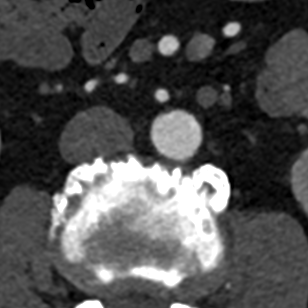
Transverse CT angiography image through the abdomen.
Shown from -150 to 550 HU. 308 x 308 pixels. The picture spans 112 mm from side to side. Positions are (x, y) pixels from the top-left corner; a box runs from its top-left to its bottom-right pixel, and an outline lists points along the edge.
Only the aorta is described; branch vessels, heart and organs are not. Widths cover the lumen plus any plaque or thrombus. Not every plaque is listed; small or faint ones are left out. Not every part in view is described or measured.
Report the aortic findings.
Abdominal aorta: (153, 113)-(200, 158)
- finding: no aneurysm, dissection or stenosis
- size: 18 x 17 mm